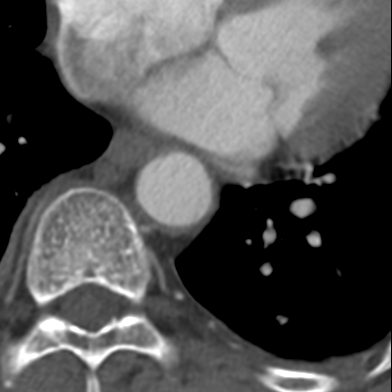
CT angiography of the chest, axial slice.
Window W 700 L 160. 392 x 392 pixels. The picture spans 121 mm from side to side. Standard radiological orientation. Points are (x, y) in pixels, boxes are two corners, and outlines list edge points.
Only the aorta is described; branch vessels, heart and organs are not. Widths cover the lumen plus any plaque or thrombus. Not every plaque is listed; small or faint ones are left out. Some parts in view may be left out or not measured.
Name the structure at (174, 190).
Lumen of the descending aorta.
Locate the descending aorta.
Outline (173, 151) (192, 156) (210, 180) (208, 209) (192, 227) (181, 231) (157, 227) (137, 200) (141, 172) (155, 158).
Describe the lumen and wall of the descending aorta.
Lumen: near 280 HU.
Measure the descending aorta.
About 24 mm across.
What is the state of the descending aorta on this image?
No aneurysm, dissection or stenosis.